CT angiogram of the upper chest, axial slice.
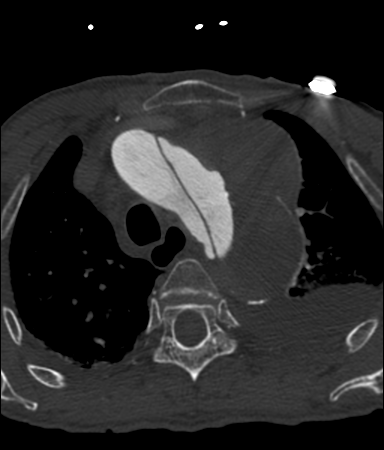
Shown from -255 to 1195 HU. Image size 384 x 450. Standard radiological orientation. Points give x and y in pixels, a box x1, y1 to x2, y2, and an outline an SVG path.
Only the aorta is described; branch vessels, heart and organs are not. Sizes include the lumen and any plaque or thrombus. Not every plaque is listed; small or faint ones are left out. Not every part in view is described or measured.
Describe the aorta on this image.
[{"segment": "aortic arch", "location": "x1=111 y1=119 x2=299 y2=303", "finding": "aneurysm with dissection", "true lumen": "outline M153 134L165 138L175 146L187 149L208 170L212 168L218 171L224 180L222 193L224 198L230 201L233 219V240L224 257H219L218 247L207 227L203 212L180 182L176 170L156 146Z", "false lumen": "outline M138 128H142L144 132L150 134L161 155L179 177L180 184L201 211L216 246L218 255L214 258L206 256L203 244L191 235L174 212L155 203L150 204L117 173L111 158V146Z, near 750 HU", "non-calcified wall material": "outline M223 119H254L272 126L287 140L296 158L293 204L289 207L282 194L278 201L299 228V258L285 284L266 296L235 294L219 282L207 263L224 258L231 249L233 208L221 173L207 168L188 148L199 131Z, about 40 HU"}]